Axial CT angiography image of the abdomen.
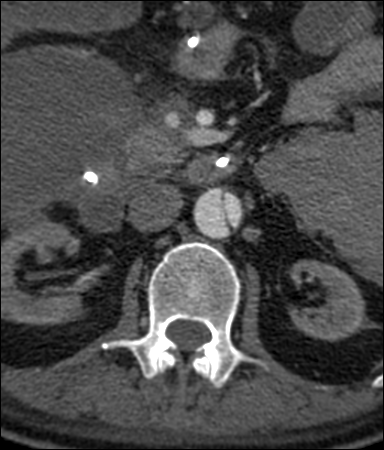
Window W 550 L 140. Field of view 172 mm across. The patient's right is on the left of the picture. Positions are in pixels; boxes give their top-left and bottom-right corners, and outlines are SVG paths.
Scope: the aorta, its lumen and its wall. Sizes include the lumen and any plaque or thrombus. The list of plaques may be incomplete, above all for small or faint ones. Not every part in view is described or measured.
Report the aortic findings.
Abdominal aorta x1=195 y1=189 x2=242 y2=237: dissection, with two lumens, 22 x 20 mm. True lumen: (x=231, y=205), on the left side, about 250 HU. False lumen: (x=210, y=215), on the right side, about 240 HU.